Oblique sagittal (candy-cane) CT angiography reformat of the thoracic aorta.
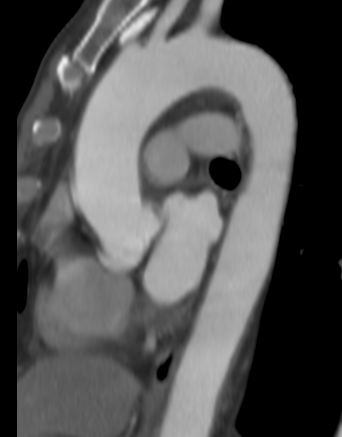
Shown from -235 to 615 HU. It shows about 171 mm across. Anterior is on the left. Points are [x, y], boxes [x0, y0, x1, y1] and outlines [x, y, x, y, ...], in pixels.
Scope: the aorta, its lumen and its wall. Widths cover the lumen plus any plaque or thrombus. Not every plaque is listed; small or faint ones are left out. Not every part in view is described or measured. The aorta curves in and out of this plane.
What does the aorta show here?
Aorta from the ascending part to the diaphragm outline [182, 34, 204, 34, 265, 56, 281, 76, 292, 114, 267, 269, 216, 391, 205, 436, 162, 436, 179, 368, 254, 170, 254, 134, 242, 101, 217, 83, 198, 85, 146, 126, 137, 179, 141, 205, 158, 220, 149, 240, 102, 240, 72, 197, 78, 134, 105, 74, 126, 49]: no dissection or stenosis seen; the true width is hard to judge on this cut, greatest width here about 33 mm.